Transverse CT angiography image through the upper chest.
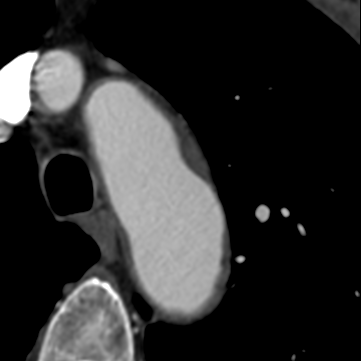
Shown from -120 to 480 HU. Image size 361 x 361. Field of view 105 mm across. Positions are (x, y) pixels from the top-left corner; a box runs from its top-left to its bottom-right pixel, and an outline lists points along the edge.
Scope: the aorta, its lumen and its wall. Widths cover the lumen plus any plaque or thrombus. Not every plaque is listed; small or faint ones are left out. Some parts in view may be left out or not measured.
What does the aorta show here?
Aortic arch (85, 81)-(222, 315): not aneurysmal, dissected or narrowed, cut lengthwise, about 29 mm wide. Contrast-filled lumen: about 290 HU. Non-calcified wall material: outline (172, 117) (197, 151) (204, 175) (196, 175) (182, 158) (169, 120), near 30 HU.